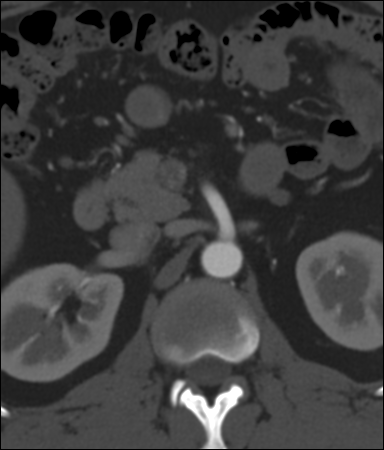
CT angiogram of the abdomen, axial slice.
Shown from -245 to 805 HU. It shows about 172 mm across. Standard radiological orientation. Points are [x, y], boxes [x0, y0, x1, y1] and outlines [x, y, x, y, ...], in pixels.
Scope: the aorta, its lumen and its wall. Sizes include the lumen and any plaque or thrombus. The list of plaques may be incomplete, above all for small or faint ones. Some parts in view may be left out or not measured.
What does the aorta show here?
Abdominal aorta [203, 225, 240, 276]: normal, about 17 mm wide, cut at a slant. Lumen: about 440 HU.